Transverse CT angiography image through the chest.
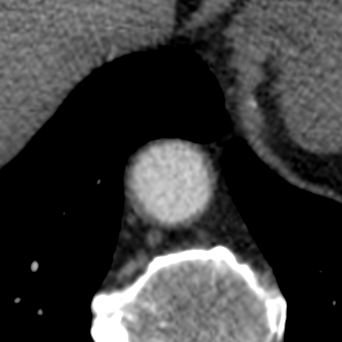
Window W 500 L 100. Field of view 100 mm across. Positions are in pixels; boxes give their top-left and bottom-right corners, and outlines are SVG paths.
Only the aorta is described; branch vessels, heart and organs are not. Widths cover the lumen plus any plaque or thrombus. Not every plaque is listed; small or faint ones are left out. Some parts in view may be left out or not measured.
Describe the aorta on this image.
Descending aorta: outline M167 144H181L192 151L200 159L207 184L204 203L181 219H160L136 188V166L153 149Z
- finding: not aneurysmal, dissected or narrowed
- size: about 22 mm across
- patent lumen: near 220 HU